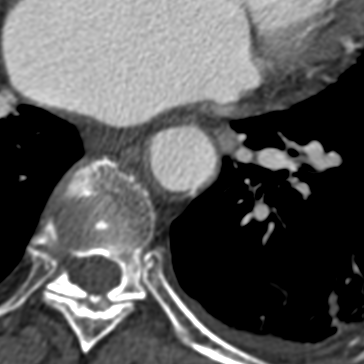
CT angiogram of the chest, axial slice.
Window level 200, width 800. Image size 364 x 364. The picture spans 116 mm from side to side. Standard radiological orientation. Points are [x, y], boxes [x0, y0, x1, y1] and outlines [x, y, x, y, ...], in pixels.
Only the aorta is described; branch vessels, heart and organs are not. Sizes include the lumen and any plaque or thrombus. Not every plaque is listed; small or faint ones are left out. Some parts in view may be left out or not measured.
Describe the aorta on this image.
Descending aorta [149, 126, 215, 192]: single lumen, without aneurysm or stenosis, diameter about 22 mm.